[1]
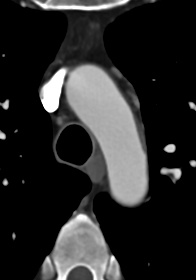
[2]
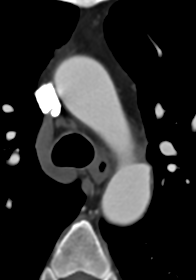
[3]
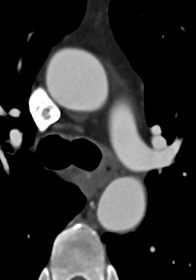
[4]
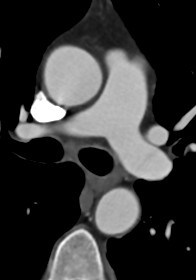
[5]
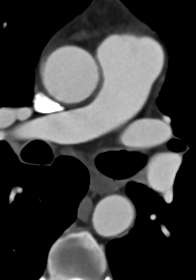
CT angiogram of the aorta, axial stack going downward.
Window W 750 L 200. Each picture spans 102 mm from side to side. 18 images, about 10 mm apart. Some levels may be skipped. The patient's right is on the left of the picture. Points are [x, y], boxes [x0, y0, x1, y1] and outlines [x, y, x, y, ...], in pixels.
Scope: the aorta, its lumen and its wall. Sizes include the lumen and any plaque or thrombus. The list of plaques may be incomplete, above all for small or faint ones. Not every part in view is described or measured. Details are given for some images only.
Image 4. Ascending aorta outline [64, 46, 77, 47, 87, 52, 98, 64, 102, 75, 96, 93, 80, 104, 59, 104, 48, 93, 44, 83, 44, 68, 47, 59, 53, 51]: no aneurysm, dissection or stenosis, about 31 mm across. Descending aorta outline [113, 189, 126, 189, 135, 197, 138, 204, 138, 215, 134, 223, 124, 231, 106, 233, 96, 224, 96, 209, 100, 199]: not aneurysmal, dissected or narrowed, 25 x 21 mm.
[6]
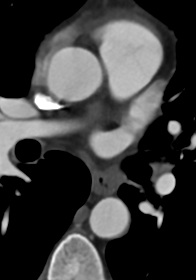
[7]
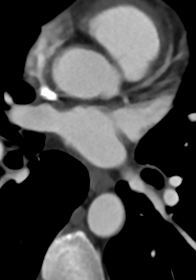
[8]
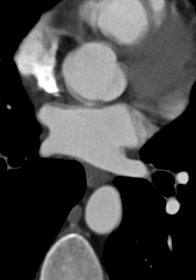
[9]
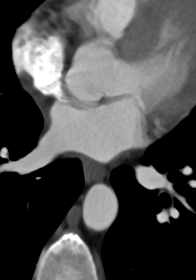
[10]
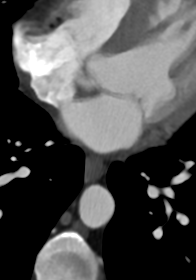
Image 8. Proximal ascending aorta outline [90, 42, 108, 44, 116, 56, 118, 66, 125, 74, 125, 87, 111, 100, 77, 98, 66, 86, 62, 74, 62, 64, 72, 52]: not aneurysmal, dissected or narrowed, about 32 mm across. Descending aorta outline [101, 187, 113, 188, 120, 201, 120, 219, 108, 232, 95, 231, 86, 220, 88, 200]: not aneurysmal, dissected or narrowed, about 18 mm wide, cut at a slant.
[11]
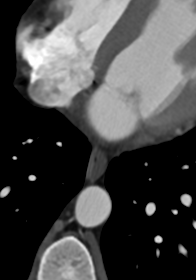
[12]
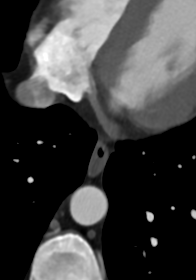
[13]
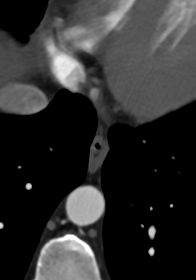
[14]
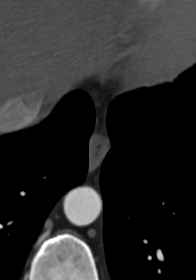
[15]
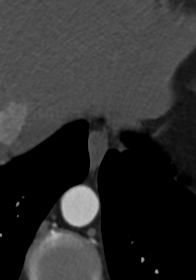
Image 13. Descending aorta outline [80, 187, 93, 187, 103, 197, 103, 211, 95, 220, 87, 224, 73, 222, 66, 210, 69, 196]: no aneurysm, dissection or stenosis, diameter about 20 mm.
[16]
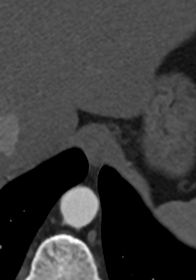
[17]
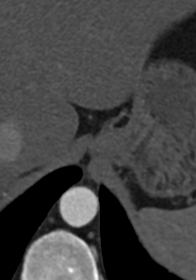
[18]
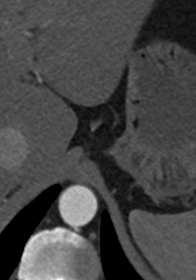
Image 18. Aorta outline [73, 185, 87, 188, 96, 201, 92, 217, 79, 226, 71, 226, 60, 213, 60, 197]: no aneurysm, dissection or stenosis, diameter about 20 mm.
Conclusion:
No aneurysm, dissection or stenosis on these images.